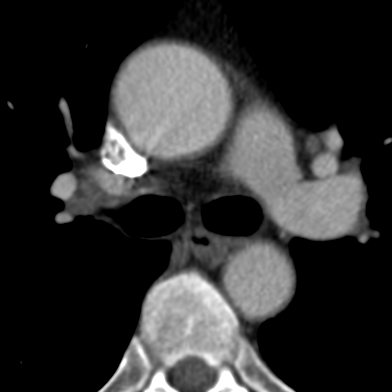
Transverse CT angiogram image through the chest.
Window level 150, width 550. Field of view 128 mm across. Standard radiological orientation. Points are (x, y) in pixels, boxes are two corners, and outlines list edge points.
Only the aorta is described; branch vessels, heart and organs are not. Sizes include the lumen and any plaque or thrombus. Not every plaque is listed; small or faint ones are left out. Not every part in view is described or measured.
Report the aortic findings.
[{"segment": "ascending aorta", "location": "outline (161, 45) (178, 45) (204, 55) (225, 80) (229, 94) (229, 111) (215, 139) (198, 150) (174, 156) (147, 154) (136, 148) (130, 142) (118, 111) (118, 82) (128, 63) (143, 51)", "finding": "borderline in width, below aneurysm size; no dissection or stenosis", "size": "measuring 37 by 37 mm"},
{"segment": "descending thoracic aorta", "location": "outline (253, 245) (268, 245) (291, 273) (287, 296) (265, 314) (247, 314) (226, 289) (230, 262)", "finding": "no aneurysm, dissection or stenosis", "size": "about 22 mm across", "contrast-filled lumen": "near 210 HU"}]